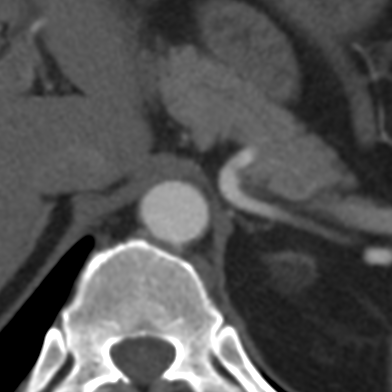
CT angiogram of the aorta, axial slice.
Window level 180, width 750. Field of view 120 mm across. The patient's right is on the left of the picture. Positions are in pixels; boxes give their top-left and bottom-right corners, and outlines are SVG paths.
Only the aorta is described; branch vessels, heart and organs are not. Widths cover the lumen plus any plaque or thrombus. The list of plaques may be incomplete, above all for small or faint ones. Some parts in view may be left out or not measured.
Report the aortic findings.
[{"segment": "aorta", "location": "x1=141 y1=181 x2=206 y2=243", "finding": "normal", "size": "about 20 mm across"}]